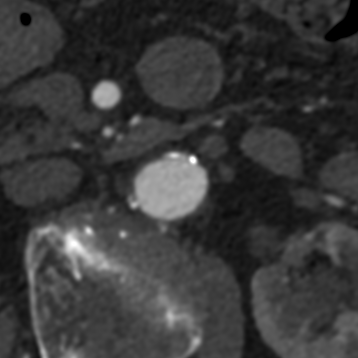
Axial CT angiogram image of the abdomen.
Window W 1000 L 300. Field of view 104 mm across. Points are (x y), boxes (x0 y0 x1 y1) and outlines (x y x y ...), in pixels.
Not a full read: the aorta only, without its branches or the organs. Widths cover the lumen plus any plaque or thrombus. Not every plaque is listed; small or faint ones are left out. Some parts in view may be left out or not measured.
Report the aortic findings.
[{"segment": "abdominal aorta", "location": "(135 150 210 218)", "finding": "not aneurysmal, dissected or narrowed", "size": "short axis about 18 mm (oblique cut)", "contrast-filled lumen": "(167 190), near 440 HU", "calcified plaque": "(192 159), on the left anterior side"}]